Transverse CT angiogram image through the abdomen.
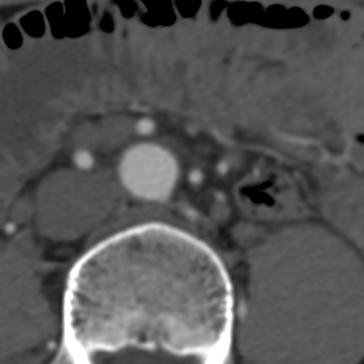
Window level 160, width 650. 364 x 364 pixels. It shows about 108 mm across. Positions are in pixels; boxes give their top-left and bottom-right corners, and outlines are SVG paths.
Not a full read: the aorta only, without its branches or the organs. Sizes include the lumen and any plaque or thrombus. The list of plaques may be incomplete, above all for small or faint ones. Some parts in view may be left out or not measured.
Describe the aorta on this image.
Abdominal aorta outline M141 145L163 150L175 164V177L163 196L136 194L122 178L126 155Z: unremarkable, diameter about 16 mm.